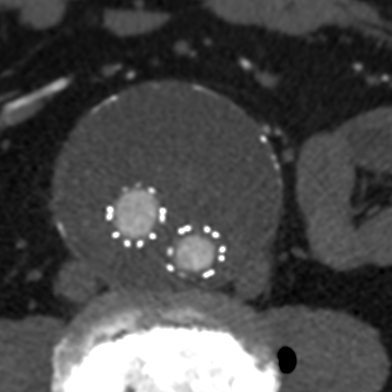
Transverse CT angiography image through the abdomen.
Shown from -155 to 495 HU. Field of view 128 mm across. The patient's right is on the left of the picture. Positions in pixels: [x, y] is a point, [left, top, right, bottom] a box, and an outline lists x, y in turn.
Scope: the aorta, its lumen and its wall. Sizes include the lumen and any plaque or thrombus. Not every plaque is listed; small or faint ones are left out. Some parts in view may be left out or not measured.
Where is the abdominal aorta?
Outline [141, 83, 202, 87, 244, 110, 260, 126, 277, 164, 279, 200, 275, 231, 254, 264, 221, 285, 162, 291, 128, 289, 106, 275, 66, 227, 60, 207, 60, 166, 72, 135, 91, 110, 120, 91].
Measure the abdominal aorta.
73 x 68 mm.
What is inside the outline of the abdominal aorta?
Patent lumen: outline [134, 192, 157, 196, 160, 205, 154, 216, 158, 227, 145, 232, 136, 241, 123, 233, 123, 226, 115, 225, 116, 208], on the right posterior side; outline [192, 233, 205, 233, 208, 241, 215, 242, 214, 265, 188, 270, 181, 262, 181, 244], on the left posterior side. Non-calcified plaque or thrombus: [197, 153], around most of the circumference. A stent is in place; its struts show as bright spots around the lumen.
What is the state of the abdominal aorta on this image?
Aneurysm.